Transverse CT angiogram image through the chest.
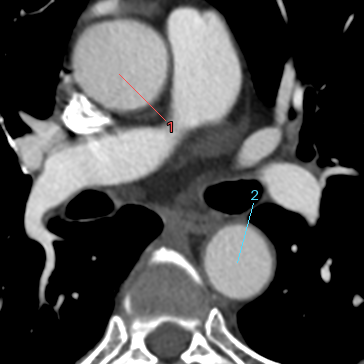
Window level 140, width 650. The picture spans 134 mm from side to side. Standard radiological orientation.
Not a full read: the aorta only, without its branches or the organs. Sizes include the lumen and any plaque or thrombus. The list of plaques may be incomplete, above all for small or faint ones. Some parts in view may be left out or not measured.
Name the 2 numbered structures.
1. Lumen of the ascending aorta.
2. Lumen of the descending aorta.
No aneurysm, dissection or stenosis here. Atherosclerosis, with non-calcified plaque or thrombus.